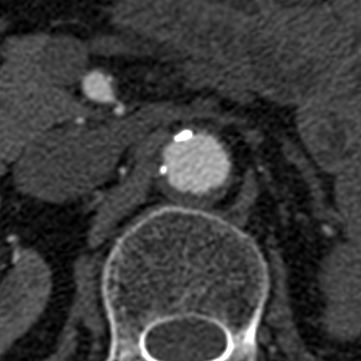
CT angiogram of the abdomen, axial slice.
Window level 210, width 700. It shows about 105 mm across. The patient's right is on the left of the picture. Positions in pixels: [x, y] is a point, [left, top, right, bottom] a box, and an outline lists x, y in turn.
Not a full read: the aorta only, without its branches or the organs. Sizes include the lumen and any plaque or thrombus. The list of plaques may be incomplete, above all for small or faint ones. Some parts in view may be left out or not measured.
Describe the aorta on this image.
Abdominal aorta: [157, 127, 232, 202]
- finding: not aneurysmal, dissected or narrowed
- size: about 22 mm across
- contrast-filled lumen: outline [196, 134, 215, 138, 227, 157, 223, 182, 211, 185, 206, 192, 178, 190, 165, 177, 164, 148, 173, 140, 190, 140]
- non-calcified wall material: [190, 197], along the posterior wall, near 40 HU
- wall calcification: [163, 169], along the right wall; [185, 134], along the anterior wall